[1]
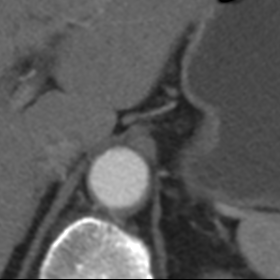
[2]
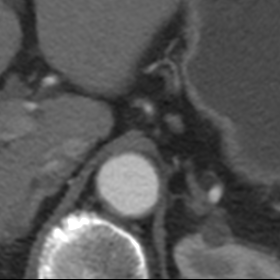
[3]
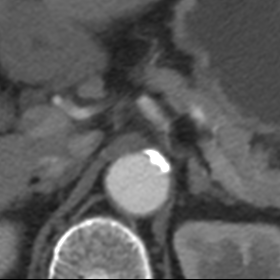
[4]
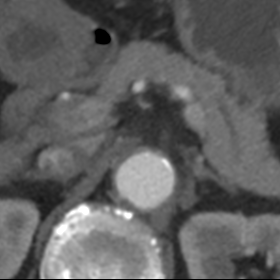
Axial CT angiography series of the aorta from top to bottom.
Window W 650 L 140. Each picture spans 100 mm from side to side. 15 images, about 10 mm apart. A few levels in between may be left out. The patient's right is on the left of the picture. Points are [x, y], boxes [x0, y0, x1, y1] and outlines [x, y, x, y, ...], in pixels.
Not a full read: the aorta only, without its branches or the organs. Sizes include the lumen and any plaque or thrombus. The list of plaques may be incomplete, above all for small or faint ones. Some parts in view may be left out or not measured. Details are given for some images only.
Image 2. Abdominal aorta [101, 154, 156, 219]: not aneurysmal, dissected or narrowed, measuring 24 by 20 mm. Non-calcified plaque or thrombus: [108, 206], on the right posterior side.
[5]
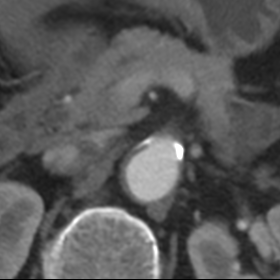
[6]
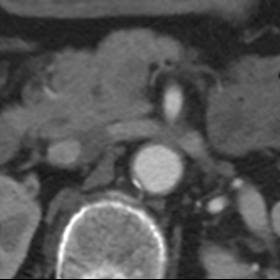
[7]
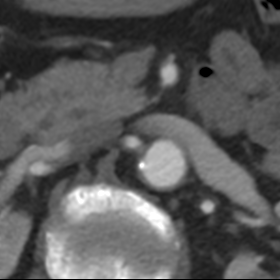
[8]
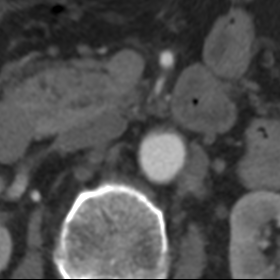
Image 6. Abdominal aorta [129, 141, 178, 189]: not aneurysmal, dissected or narrowed, about 18 mm across. Patent lumen: [158, 168].
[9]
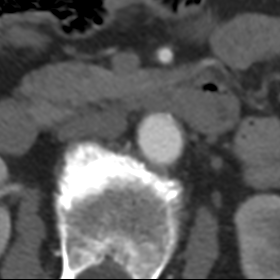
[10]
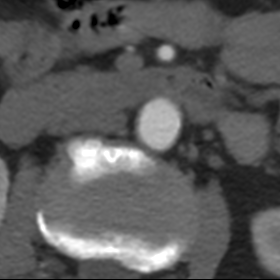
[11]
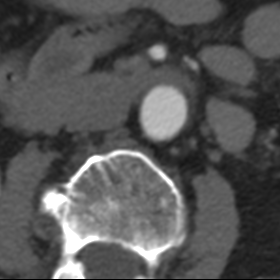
Image 9. Abdominal aorta [140, 115, 188, 163]: single lumen, without aneurysm or stenosis, diameter about 17 mm. Non-calcified plaque or thrombus: [182, 131], on the left anterior side.
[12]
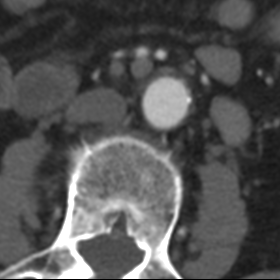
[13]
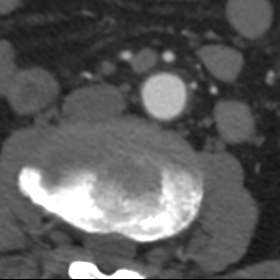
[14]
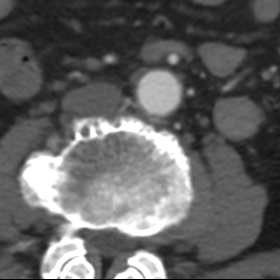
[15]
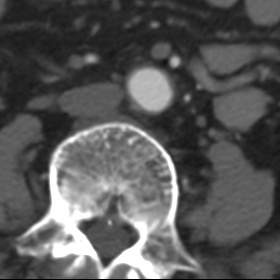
Image 15. Abdominal aorta [129, 70, 169, 110]: single lumen, without aneurysm or stenosis, about 15 mm across.
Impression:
No aneurysm, dissection or stenosis on these images. Atherosclerosis, with calcified and non-calcified wall material.